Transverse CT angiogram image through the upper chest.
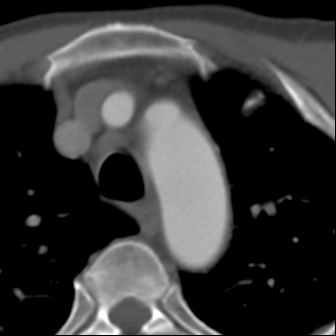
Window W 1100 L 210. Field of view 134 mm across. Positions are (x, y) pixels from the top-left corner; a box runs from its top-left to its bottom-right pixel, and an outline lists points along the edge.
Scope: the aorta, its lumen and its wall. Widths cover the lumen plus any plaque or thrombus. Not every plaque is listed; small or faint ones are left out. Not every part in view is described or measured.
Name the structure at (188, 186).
Patent lumen of the aortic arch.
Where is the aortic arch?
Outline (161, 103) (173, 103) (198, 127) (214, 150) (224, 181) (227, 208) (224, 235) (214, 257) (202, 266) (188, 266) (171, 251) (162, 226) (159, 195) (147, 168) (144, 115) (151, 105).
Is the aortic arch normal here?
Single lumen, without aneurysm or stenosis.
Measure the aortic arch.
Seen along its length, about 26 mm in width.
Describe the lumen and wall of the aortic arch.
Patent lumen: near 410 HU.